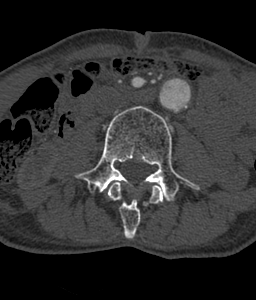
CT angiogram of the abdomen, axial slice.
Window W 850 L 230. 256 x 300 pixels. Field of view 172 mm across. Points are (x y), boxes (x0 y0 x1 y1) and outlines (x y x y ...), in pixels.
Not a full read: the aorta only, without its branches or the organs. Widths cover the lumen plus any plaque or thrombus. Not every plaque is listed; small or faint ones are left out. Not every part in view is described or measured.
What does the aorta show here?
Abdominal aorta outline (172 79 183 80 189 86 189 100 185 106 179 109 171 109 164 106 160 99 160 92 164 84): no aneurysm, dissection or stenosis, 22 x 20 mm. Patent lumen: near 260 HU.